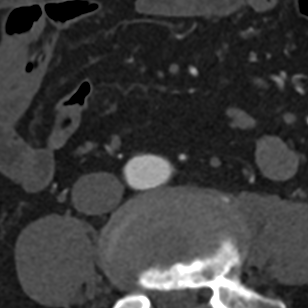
Axial CT angiogram image of the abdomen.
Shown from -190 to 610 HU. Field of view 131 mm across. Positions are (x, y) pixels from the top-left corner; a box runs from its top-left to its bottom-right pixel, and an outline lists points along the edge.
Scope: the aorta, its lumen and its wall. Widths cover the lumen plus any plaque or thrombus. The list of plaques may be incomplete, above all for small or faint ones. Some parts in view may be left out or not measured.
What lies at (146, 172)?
Contrast-filled lumen of the abdominal aorta.
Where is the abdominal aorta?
Outline (142, 156) (155, 156) (168, 165) (169, 174) (163, 182) (145, 188) (134, 187) (128, 182) (126, 166) (134, 158).
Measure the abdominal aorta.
Short axis about 14 mm (oblique cut).
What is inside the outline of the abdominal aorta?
Contrast-filled lumen: about 320 HU.
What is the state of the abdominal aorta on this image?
No aneurysm, dissection or stenosis.